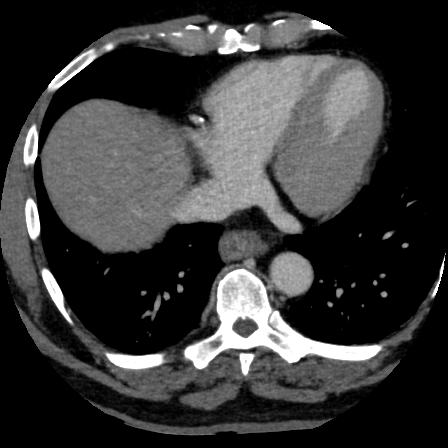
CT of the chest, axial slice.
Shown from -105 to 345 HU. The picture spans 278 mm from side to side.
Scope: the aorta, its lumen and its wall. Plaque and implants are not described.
Aortic parts shown: descending thoracic aorta.
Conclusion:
Contrast-enhanced, venous phase. The aortic blood measures about 180 HU. No significant aortic disease.